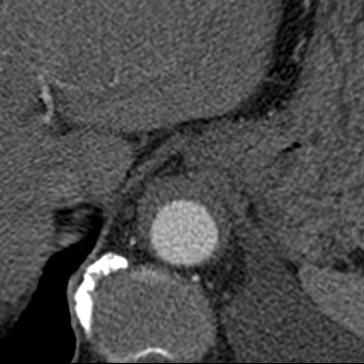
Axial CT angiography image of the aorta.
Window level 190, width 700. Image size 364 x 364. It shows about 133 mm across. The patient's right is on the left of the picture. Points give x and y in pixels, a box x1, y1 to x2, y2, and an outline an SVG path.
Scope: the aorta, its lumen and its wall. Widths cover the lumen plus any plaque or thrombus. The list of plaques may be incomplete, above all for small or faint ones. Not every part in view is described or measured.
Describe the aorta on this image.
Aorta: outline M160 179L191 181L206 188L217 199L226 223L225 243L217 255L197 262H169L149 249L141 227L140 201L143 191Z
- finding: dissection, with two lumens
- size: about 30 mm wide, cut at a slant
- true lumen: (x=183, y=233), along the posterior wall, near 290 HU
- false lumen: (x=163, y=193), on the anterior side, about 60 HU